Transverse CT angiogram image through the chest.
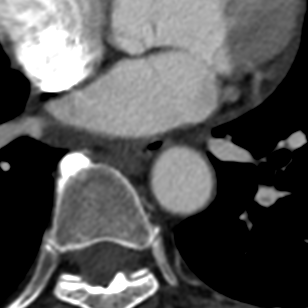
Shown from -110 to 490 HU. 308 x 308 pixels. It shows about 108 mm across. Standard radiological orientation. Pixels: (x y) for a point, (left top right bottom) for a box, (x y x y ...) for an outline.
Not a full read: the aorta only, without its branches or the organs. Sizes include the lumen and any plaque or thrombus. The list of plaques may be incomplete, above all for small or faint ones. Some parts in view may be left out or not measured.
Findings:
Descending thoracic aorta outline (172 147 185 147 197 153 211 175 207 200 191 212 174 212 166 208 152 188 156 161): normal, diameter about 22 mm.
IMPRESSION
Normal aorta here.